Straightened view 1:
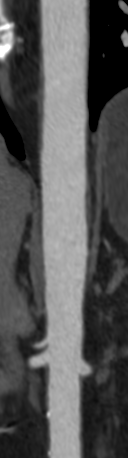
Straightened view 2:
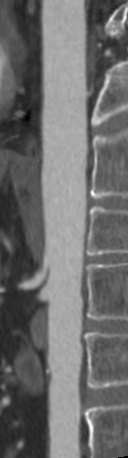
CT angiogram: the aorta straightened along its center line, two perpendicular views.
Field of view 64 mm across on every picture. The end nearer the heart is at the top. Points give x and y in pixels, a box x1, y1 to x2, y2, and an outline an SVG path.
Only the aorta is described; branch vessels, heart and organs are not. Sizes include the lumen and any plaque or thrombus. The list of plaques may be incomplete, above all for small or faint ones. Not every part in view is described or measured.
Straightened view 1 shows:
Aorta from the descending thoracic part to the abdominal part x1=40 y1=0 x2=87 y2=457: not aneurysmal, dissected or narrowed, greatest width here about 22 mm.
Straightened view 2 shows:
Aorta from the descending thoracic part to the abdominal part x1=41 y1=0 x2=87 y2=457: no aneurysm, dissection or stenosis, greatest width here about 22 mm.
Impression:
No aneurysm, dissection or stenosis here.